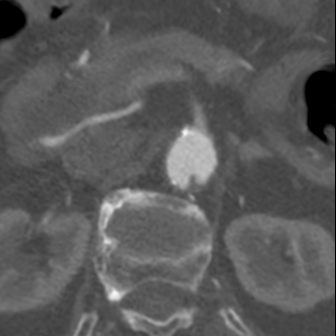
CT angiogram of the abdomen, axial slice.
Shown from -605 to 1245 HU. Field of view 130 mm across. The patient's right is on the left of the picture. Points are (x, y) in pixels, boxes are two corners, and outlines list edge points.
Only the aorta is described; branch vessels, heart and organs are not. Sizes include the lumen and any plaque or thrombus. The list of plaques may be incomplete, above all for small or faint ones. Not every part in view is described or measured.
FINDINGS
Abdominal aorta (166, 122)-(219, 192): not aneurysmal, dissected or narrowed, about 20 mm wide, cut at a slant. Contrast-filled lumen: outline (197, 125) (202, 126) (202, 131) (212, 140) (216, 150) (216, 165) (205, 183) (196, 182) (192, 175) (190, 183) (186, 185) (177, 176) (173, 179) (168, 176) (166, 156) (175, 141) (193, 141) (198, 138) (201, 134) (195, 130), about 720 HU. Calcified plaque: (185, 132), on the anterior side.
Impression:
No aneurysm, dissection or stenosis here. Aortic wall calcification.